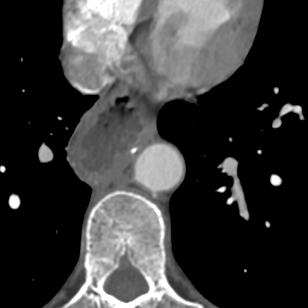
CT angiography of the chest, axial slice.
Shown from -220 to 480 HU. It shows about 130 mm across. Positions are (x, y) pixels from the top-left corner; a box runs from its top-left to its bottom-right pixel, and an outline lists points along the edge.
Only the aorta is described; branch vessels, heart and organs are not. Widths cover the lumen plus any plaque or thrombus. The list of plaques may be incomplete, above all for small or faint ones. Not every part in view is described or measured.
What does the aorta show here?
Descending thoracic aorta: (136, 143)-(181, 190)
- finding: not aneurysmal, dissected or narrowed
- size: measuring 20 by 19 mm